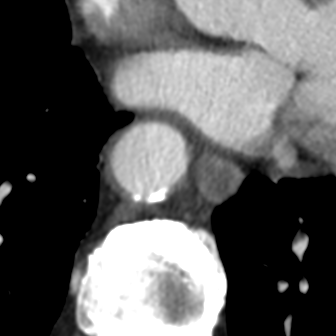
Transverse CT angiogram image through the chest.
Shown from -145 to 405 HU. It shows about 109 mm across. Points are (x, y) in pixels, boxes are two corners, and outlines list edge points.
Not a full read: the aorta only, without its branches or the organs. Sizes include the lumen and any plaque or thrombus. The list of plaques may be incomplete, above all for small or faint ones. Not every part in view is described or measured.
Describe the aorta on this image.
Descending thoracic aorta: (108, 124)-(186, 204)
- finding: single lumen, without aneurysm or stenosis
- size: 27 x 24 mm
- contrast-filled lumen: near 290 HU
- wall calcification: (156, 197), along the posterior wall